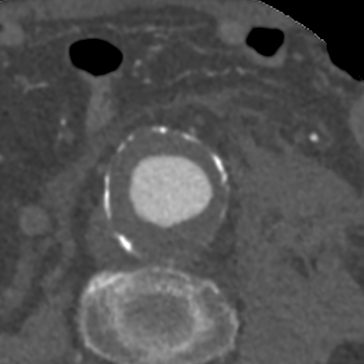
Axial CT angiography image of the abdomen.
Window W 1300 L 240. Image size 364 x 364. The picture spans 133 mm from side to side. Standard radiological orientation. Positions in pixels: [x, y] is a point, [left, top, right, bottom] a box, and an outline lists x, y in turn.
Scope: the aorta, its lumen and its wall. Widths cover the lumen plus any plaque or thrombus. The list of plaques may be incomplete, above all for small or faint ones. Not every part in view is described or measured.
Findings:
Abdominal aorta outline [148, 127, 196, 136, 215, 151, 229, 178, 231, 203, 226, 223, 207, 247, 181, 260, 157, 262, 133, 254, 113, 238, 100, 212, 98, 188, 105, 164, 130, 134, 139, 134]: aneurysmal dilatation, measuring 49 by 48 mm. Contrast-filled lumen: outline [161, 154, 183, 156, 191, 164, 196, 164, 211, 184, 207, 205, 194, 216, 168, 227, 139, 216, 129, 199, 131, 173, 135, 167, 148, 156], near 490 HU. Non-calcified plaque or thrombus: [179, 239]. Wall calcification: [106, 195], along the right wall.
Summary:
Aneurysm of the abdominal aorta. Calcified plaque and non-calcified plaque or thrombus.